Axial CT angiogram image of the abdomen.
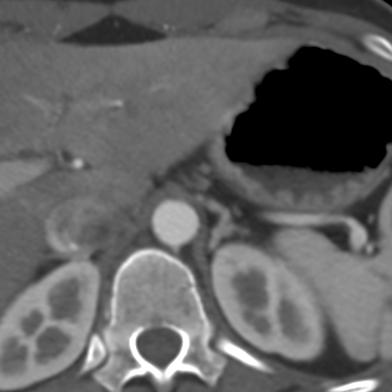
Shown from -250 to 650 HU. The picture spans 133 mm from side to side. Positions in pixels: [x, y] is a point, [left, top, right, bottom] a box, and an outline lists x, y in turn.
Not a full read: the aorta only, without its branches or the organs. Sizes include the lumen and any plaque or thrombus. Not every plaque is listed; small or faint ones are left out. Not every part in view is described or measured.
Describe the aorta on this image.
Abdominal aorta [153, 200, 197, 245]: unremarkable, measuring 16 by 15 mm. Patent lumen: about 390 HU.